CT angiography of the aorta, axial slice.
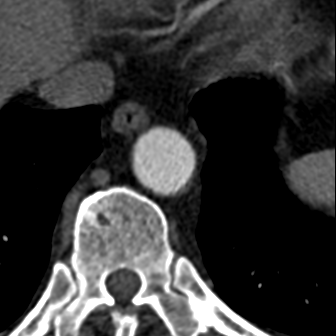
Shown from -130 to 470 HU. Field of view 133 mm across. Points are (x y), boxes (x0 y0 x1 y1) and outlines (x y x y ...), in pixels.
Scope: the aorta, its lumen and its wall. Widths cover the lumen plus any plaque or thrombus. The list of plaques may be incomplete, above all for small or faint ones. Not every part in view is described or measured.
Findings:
Aorta (135 128 193 192): not aneurysmal, dissected or narrowed, measuring 26 by 23 mm.
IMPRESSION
No aneurysm, dissection or stenosis here.